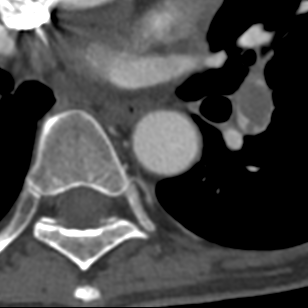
Axial CT angiogram image of the chest.
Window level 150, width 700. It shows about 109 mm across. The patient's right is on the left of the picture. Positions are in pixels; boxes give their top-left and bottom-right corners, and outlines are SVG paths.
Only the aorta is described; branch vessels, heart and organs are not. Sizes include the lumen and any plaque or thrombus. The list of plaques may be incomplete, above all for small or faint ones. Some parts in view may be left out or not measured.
Findings:
Descending thoracic aorta x1=135 y1=112 x2=196 y2=173: normal, 23 x 22 mm.
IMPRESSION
Normal aorta here.